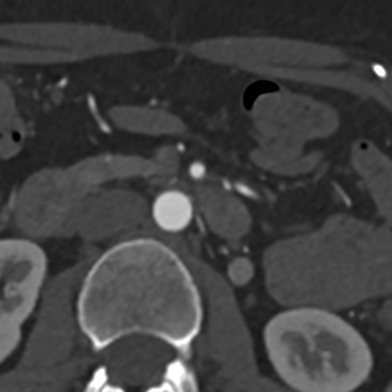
Axial CT angiography image of the abdomen.
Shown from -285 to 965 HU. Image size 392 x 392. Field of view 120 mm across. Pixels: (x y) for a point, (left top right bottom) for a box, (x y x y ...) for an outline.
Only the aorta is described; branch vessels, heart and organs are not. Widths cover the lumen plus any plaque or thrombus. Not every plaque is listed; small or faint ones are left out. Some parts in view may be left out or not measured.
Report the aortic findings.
Abdominal aorta: outline (166 191 182 193 191 204 191 216 180 229 164 229 153 216 155 200)
- finding: unremarkable
- size: measuring 12 by 12 mm
- contrast-filled lumen: near 640 HU